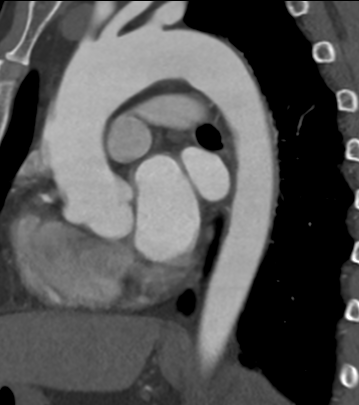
Oblique sagittal (candy-cane) CT angiography reformat of the thoracic aorta.
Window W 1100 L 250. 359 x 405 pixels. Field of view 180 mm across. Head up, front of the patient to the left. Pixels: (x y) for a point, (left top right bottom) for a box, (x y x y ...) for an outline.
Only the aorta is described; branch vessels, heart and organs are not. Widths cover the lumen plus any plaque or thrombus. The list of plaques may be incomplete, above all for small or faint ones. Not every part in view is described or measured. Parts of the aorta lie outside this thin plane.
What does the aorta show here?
Aorta from the ascending part to the descending thoracic part: (40 26 273 366)
- finding: single lumen, without dissection or stenosis; this cut does not show the true width
- size: greatest width here about 34 mm